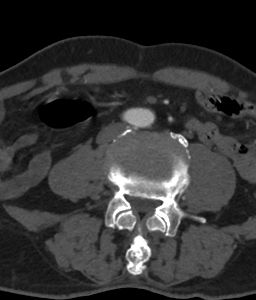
Axial CT angiography image of the abdomen.
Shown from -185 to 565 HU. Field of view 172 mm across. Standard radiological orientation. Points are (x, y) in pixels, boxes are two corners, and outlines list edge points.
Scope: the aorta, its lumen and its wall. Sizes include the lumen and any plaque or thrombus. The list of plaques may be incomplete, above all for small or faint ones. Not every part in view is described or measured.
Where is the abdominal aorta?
(124, 108)-(153, 127).
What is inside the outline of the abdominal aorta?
Patent lumen: near 290 HU.
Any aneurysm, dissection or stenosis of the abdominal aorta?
Not aneurysmal, dissected or narrowed.
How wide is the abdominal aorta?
Short axis about 13 mm, close to where it divides.